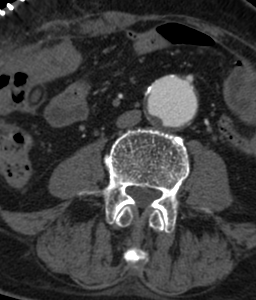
Transverse CT angiogram image through the abdomen.
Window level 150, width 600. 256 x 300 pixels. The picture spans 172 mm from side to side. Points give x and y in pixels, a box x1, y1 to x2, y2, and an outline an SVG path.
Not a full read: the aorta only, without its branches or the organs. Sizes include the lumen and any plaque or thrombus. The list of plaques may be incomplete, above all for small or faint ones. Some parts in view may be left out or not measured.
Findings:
Abdominal aorta x1=145 y1=75 x2=197 y2=128: aneurysmal, measuring 37 by 36 mm. Non-calcified plaque or thrombus: outline M145 96L148 97V112L160 118L162 124L164 126H170V128L161 127L151 120L146 112Z, along the right posterior wall, about 40 HU. Calcified plaque: (x=149, y=89), along the right anterior wall.
Conclusion:
Aneurysm of the abdominal aorta. Calcified plaque and non-calcified plaque or thrombus.